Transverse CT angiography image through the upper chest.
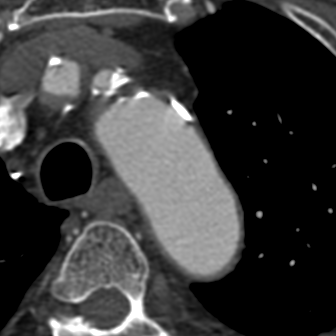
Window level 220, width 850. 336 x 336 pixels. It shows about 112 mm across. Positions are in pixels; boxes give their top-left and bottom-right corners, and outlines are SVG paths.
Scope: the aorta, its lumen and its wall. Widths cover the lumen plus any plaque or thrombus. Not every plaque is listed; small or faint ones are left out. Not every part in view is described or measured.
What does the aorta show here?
Aortic arch outline M111 61L130 69L115 97L148 91L159 101L176 97L186 107L194 132L232 193L238 240L230 260L214 274L189 272L165 250L143 206L97 138L95 123L111 99L93 90V79Z: no aneurysm, dissection or stenosis, seen along its length, about 29 mm in width. Contrast-filled lumen: near 320 HU. Wall calcification: (x=176, y=105).